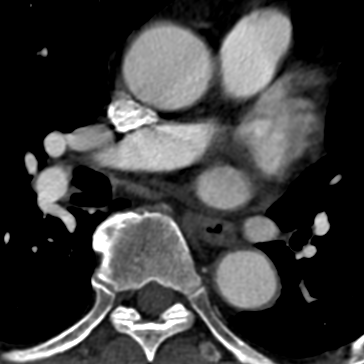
CT angiogram of the chest, axial slice.
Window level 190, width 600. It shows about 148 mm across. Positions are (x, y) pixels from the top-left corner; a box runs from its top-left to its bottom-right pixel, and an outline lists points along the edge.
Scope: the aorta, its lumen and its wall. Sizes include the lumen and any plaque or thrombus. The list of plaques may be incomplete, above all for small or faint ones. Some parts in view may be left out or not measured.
Aorta:
Ascending aorta (123, 23)-(213, 110): borderline calibre; not dissected or narrowed, diameter about 36 mm. Patent lumen: near 270 HU.
Descending thoracic aorta (214, 251)-(275, 307): not aneurysmal, dissected or narrowed, 26 x 23 mm.
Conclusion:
Borderline calibre of the ascending aorta.